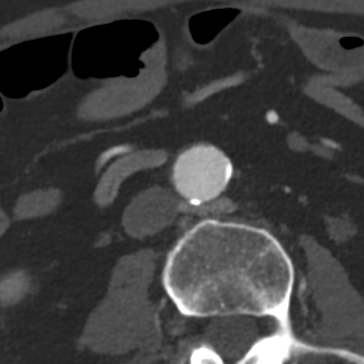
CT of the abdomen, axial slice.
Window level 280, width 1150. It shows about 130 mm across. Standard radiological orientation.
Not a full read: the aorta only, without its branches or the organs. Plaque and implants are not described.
The image passes through the abdominal aorta.
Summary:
Contrast-enhanced, arterial phase. Attenuation in the aorta is near 480 HU. No aneurysm or dissection.